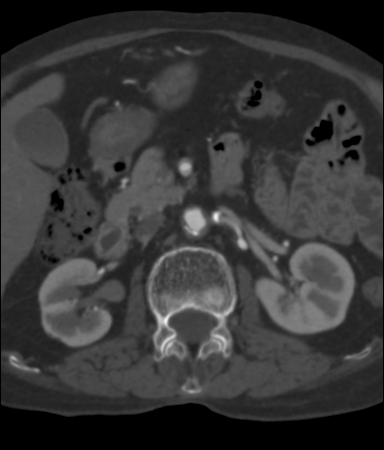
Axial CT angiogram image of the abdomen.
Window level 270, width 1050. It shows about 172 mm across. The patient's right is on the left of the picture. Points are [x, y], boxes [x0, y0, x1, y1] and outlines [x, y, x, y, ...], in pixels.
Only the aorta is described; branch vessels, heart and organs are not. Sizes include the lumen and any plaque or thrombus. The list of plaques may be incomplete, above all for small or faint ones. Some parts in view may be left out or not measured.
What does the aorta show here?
Abdominal aorta outline [192, 209, 202, 209, 207, 216, 207, 230, 199, 237, 189, 237, 182, 226, 182, 214]: single lumen, without aneurysm or stenosis, 14 x 12 mm.